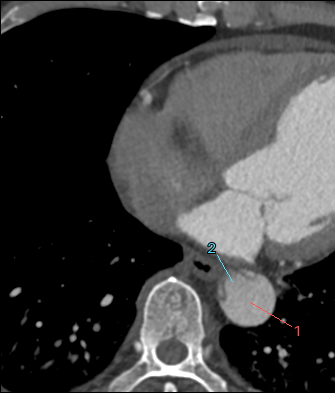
Axial CT angiogram image of the chest.
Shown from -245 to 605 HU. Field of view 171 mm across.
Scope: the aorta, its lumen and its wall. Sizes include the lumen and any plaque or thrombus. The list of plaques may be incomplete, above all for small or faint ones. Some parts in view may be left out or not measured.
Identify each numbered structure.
1. False lumen of the descending thoracic aorta.
2. True lumen of the descending thoracic aorta.
Dissection of the descending thoracic aorta.